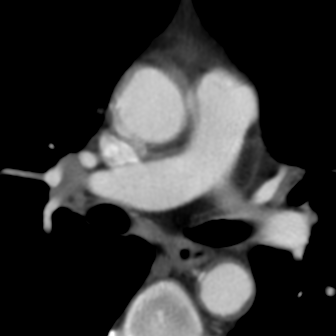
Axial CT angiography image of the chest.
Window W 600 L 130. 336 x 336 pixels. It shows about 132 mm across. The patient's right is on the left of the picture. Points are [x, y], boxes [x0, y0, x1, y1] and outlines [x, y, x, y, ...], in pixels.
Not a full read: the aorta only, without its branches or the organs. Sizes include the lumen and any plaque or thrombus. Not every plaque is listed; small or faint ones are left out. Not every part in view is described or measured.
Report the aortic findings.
Ascending aorta outline [135, 65, 164, 68, 178, 79, 188, 94, 185, 123, 174, 137, 164, 142, 131, 140, 107, 121, 107, 111, 116, 85]: no aneurysm, dissection or stenosis, diameter about 31 mm. Lumen: near 290 HU. Non-calcified wall material: [125, 78], on the right anterior side, near 90 HU.
Descending aorta outline [220, 264, 239, 265, 253, 286, 249, 305, 230, 319, 211, 315, 198, 297, 199, 274]: single lumen, without aneurysm or stenosis, measuring 22 by 22 mm.